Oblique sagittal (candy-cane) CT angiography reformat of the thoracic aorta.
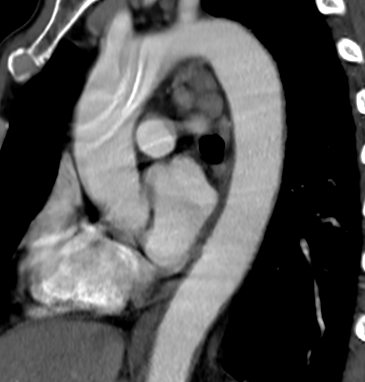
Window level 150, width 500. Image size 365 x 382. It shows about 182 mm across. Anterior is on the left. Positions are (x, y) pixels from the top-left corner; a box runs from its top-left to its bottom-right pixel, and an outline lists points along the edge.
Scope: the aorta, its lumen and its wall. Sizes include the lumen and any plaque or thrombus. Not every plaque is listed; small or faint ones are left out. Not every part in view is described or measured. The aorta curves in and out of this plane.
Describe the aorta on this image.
Aorta from the ascending part to the descending thoracic part (66, 14)-(279, 381): not aneurysmal, dissected or narrowed, greatest width here about 30 mm.